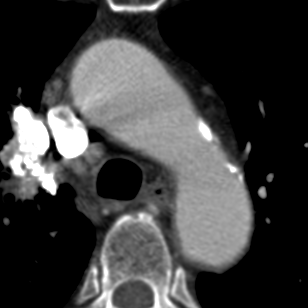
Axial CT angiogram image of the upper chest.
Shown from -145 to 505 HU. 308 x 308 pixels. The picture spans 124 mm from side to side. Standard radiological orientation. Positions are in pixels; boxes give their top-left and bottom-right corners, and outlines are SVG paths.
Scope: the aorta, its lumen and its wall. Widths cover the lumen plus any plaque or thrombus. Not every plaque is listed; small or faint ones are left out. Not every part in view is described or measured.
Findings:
Aortic arch outline M109 38L137 43L162 63L227 160L243 176L251 212L250 229L245 246L228 263H201L181 251L174 224L176 174L164 162L92 124L73 103L70 80L78 57Z: mildly dilated, cut lengthwise, about 36 mm wide. Wall calcification: (x=205, y=130); (x=232, y=169).
Impression:
Mild dilatation of the aortic arch. Atherosclerosis, with calcified plaque.